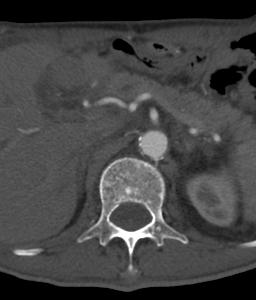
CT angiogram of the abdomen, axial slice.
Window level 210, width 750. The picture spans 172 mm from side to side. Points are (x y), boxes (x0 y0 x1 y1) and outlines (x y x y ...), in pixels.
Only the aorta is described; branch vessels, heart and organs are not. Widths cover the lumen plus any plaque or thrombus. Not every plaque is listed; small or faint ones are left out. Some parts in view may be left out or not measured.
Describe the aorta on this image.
Abdominal aorta (139 131 166 160): no aneurysm, dissection or stenosis, diameter about 20 mm. Calcified plaque: (140 138), on the right anterior side.